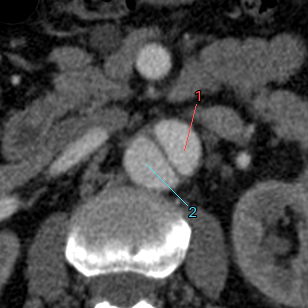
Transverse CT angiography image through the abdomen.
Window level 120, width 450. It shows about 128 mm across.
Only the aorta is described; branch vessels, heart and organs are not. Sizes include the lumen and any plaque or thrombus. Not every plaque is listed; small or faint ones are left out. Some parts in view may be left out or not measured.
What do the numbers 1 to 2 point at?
1. True lumen of the abdominal aorta.
2. False lumen of the abdominal aorta.
Dissection of the abdominal aorta.